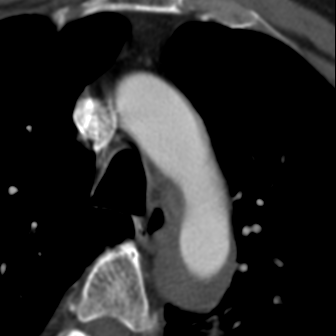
Transverse CT angiography image through the upper chest.
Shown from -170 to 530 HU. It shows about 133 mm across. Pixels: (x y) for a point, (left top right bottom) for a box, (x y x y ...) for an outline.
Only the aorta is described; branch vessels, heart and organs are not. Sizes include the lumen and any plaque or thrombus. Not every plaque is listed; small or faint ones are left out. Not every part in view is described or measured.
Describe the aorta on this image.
Aortic arch: outline (131 72 158 73 189 99 210 133 211 150 228 189 235 262 223 296 206 311 192 311 174 303 155 282 158 248 170 225 167 198 134 136 104 118 116 82)
- finding: wall partly thickened by non-enhancing material
- size: cut lengthwise, about 30 mm wide
- contrast-filled lumen: outline (138 73 171 87 205 135 228 228 227 256 209 276 192 272 182 257 180 231 187 206 182 187 121 125 118 111 116 127 104 118 105 113 116 109 119 86), about 320 HU
- wall thickening: outline (152 163 171 177 183 191 186 206 179 231 179 250 192 273 202 278 209 277 224 264 229 252 228 224 232 225 235 262 227 289 209 310 188 310 168 299 156 285 158 248 172 223 168 216 167 198 151 168); outline (210 150 216 156 228 189 229 215 224 207 223 193 217 185 216 169 209 159)